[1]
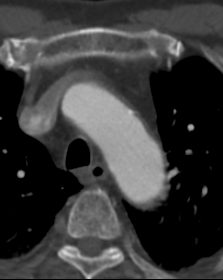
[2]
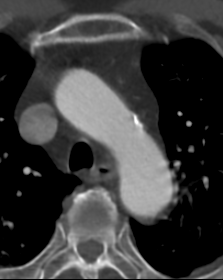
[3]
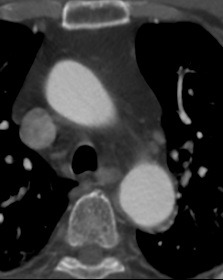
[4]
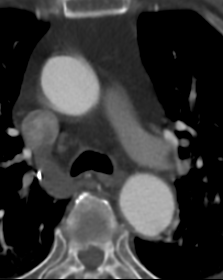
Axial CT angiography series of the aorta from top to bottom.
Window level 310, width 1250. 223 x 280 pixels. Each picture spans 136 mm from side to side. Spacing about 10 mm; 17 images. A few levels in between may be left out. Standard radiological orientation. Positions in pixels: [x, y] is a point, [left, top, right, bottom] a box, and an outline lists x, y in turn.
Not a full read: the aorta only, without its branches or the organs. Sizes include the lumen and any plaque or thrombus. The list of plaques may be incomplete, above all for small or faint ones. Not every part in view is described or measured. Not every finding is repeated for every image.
Image 2. Aortic arch outline [74, 71, 84, 71, 95, 76, 128, 111, 133, 111, 141, 120, 145, 135, 165, 161, 171, 194, 169, 200, 153, 214, 136, 213, 124, 203, 121, 196, 120, 162, 115, 150, 105, 141, 76, 127, 58, 108, 56, 91, 62, 81]: no dissection or stenosis seen; the true width is hard to judge on this cut, cut lengthwise, about 30 mm wide. Wall calcification: [136, 121].
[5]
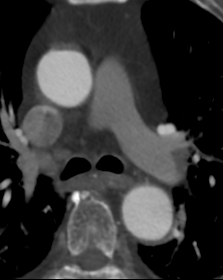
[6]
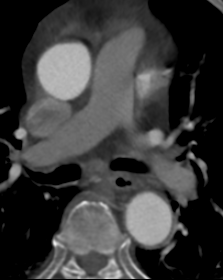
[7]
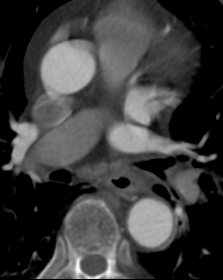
Image 5. Ascending aorta [37, 51, 90, 105]: no aneurysm, dissection or stenosis, diameter about 34 mm. Descending aorta [123, 187, 170, 238]: mildly dilated, 33 x 29 mm.
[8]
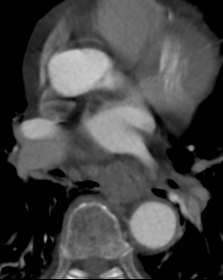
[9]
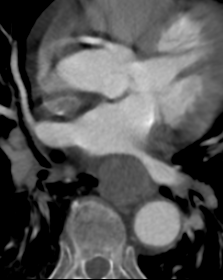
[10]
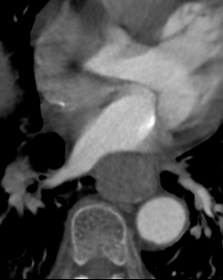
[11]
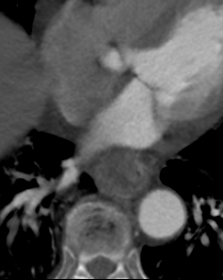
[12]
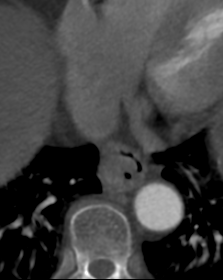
Image 12. Descending aorta [135, 185, 180, 230]: not aneurysmal, dissected or narrowed, diameter about 28 mm.
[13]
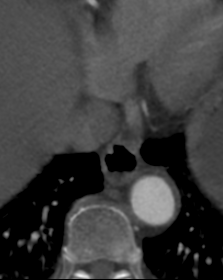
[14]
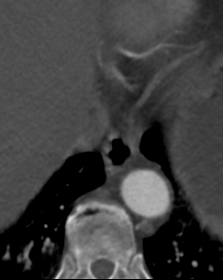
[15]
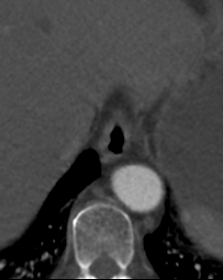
Image 13. Aorta [132, 177, 174, 224]: single lumen, without aneurysm or stenosis, 30 x 26 mm.
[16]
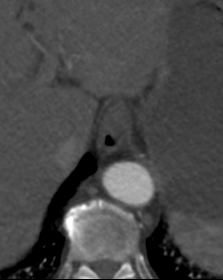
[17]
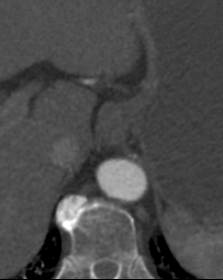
Image 17. Aorta [98, 159, 145, 200]: not aneurysmal, dissected or narrowed, short axis about 24 mm (oblique cut).
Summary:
Mild dilatation of the descending aorta, seen from images 3 to 15. Borderline calibre of the ascending aorta, seen on image 4. No dissection or stenosis on these images. Atherosclerosis, with calcified plaque.